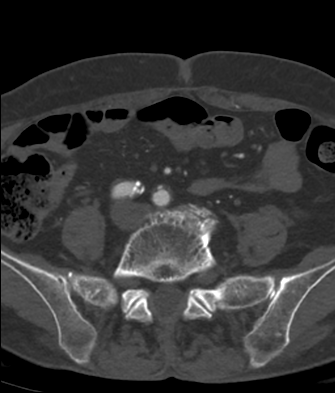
Transverse CT angiography image through the lower abdomen.
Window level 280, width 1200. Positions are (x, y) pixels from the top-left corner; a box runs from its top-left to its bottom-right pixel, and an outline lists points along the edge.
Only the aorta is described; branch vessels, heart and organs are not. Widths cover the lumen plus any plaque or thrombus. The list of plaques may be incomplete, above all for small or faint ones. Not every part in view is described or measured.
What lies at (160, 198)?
Contrast-filled lumen of the left iliac artery.
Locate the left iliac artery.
(160, 198).
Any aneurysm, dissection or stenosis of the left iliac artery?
No dissection or stenosis seen.